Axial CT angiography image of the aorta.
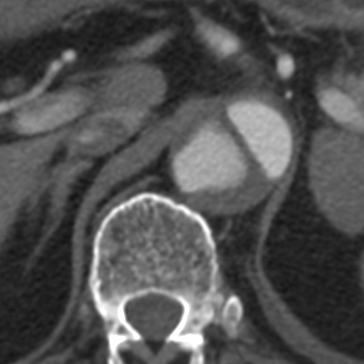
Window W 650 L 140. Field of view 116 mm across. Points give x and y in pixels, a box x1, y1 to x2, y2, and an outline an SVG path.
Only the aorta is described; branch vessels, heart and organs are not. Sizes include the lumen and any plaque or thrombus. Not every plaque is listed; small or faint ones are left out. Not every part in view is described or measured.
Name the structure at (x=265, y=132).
True lumen of the aorta.
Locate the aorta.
Outline M236 103H261L274 110L289 131L291 150L272 190L261 201L242 209H216L198 201L180 185L176 156L180 140L195 118Z.
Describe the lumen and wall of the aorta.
True lumen: (x=265, y=132), on the left anterior side. False lumen: outline M207 130L232 140L243 165L242 175L225 184L185 190L176 175V156L200 131Z, on the right side, about 240 HU. Non-calcified wall material: outline M217 107L228 108V117L266 174L274 179L272 190L261 201L242 209H216L192 195L196 189L225 185L243 176L245 166L228 134H217L209 128L199 130L192 142L182 152L178 151L191 122Z, near 40 HU.
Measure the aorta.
Measuring 38 by 33 mm.
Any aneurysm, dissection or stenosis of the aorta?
Dissected, with a true and a false lumen.